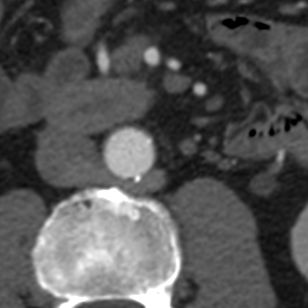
Transverse CT angiogram image through the abdomen.
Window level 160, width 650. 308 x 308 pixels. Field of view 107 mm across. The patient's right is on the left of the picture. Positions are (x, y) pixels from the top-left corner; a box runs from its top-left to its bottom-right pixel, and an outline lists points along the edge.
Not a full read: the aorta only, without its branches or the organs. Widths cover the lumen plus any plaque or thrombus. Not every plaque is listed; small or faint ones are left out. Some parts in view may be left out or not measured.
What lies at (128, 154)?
Patent lumen of the abdominal aorta.
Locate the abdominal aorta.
Outline (121, 129) (141, 131) (151, 141) (153, 160) (139, 178) (121, 178) (106, 162) (106, 144).
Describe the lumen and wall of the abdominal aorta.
Patent lumen: near 300 HU.
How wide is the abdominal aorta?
Measuring 18 by 17 mm.
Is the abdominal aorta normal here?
Single lumen, without aneurysm or stenosis.